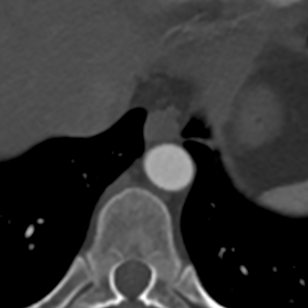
Transverse CT angiography image through the aorta.
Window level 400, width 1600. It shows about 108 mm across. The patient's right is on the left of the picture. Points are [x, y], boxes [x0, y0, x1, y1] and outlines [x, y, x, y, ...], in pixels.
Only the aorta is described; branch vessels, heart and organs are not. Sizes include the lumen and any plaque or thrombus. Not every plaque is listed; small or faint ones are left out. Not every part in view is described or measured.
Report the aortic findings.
Aorta [144, 144, 193, 189]: normal, 18 x 16 mm.